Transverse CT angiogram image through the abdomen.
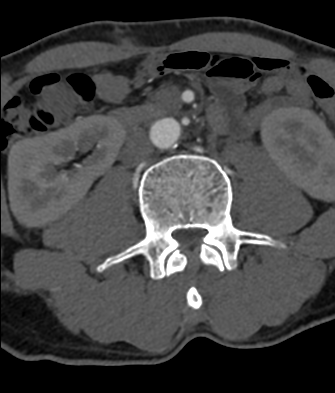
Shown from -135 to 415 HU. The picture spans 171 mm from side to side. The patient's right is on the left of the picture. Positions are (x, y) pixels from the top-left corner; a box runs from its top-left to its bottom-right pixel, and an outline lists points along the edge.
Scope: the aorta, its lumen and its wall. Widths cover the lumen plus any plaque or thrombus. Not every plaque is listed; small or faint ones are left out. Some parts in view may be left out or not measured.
Findings:
Abdominal aorta outline (163, 119) (175, 121) (180, 133) (180, 140) (170, 150) (160, 147) (151, 138) (152, 127): single lumen, without aneurysm or stenosis, 16 x 15 mm. Contrast-filled lumen: about 220 HU.
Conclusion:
No aneurysm, dissection or stenosis here.